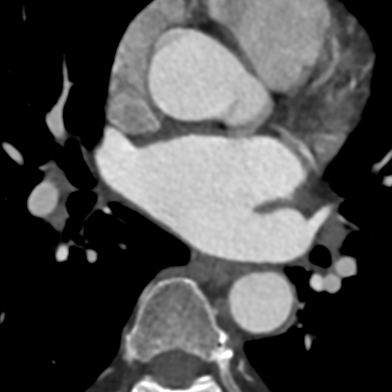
Axial CT angiography image of the chest.
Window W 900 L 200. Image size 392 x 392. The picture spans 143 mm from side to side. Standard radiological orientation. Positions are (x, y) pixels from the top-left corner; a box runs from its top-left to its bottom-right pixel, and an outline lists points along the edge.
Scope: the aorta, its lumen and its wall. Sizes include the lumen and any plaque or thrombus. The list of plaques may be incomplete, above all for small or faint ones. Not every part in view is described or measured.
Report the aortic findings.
[{"segment": "proximal ascending aorta", "location": "(148, 29)-(269, 124)", "finding": "no dissection or stenosis seen; the true width is hard to judge on this cut", "size": "about 31 mm wide, cut at a slant"},
{"segment": "descending thoracic aorta", "location": "(229, 272)-(293, 332)", "finding": "not aneurysmal, dissected or narrowed", "size": "24 x 22 mm"}]